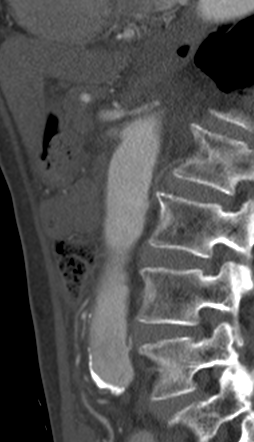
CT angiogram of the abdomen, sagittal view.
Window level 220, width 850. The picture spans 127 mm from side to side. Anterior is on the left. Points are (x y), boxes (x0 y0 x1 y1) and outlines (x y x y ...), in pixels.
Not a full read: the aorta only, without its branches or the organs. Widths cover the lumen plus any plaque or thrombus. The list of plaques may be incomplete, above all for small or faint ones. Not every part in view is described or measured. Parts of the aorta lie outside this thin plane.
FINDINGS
Descending thoracic aorta (199 0 253 21): not aneurysmal, dissected or narrowed, cut off-center by this plane.
Aorta from the diaphragm to the abdominal part outline (147 115 159 120 158 152 147 191 143 228 125 252 127 258 123 263 128 290 124 340 133 377 124 389 111 393 101 389 93 379 86 348 92 340 90 316 110 261 105 236 108 171 126 124): not aneurysmal, dissected or narrowed, up to about 22 mm wide on this picture. Wall calcification: (90 357); (100 383).
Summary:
No aneurysm, dissection or stenosis here. Calcified plaque.